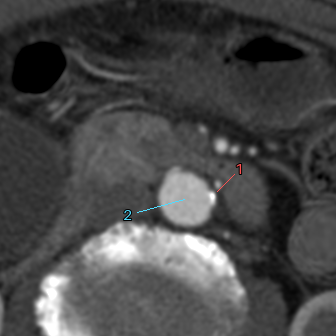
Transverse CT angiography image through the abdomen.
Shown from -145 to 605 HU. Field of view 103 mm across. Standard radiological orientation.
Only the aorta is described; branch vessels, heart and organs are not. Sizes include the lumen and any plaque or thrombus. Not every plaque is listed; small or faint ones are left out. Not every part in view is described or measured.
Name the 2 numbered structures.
1. Wall calcification in the abdominal aorta.
2. Lumen of the abdominal aorta.
No aneurysm, dissection or stenosis here. Atherosclerosis, with aortic wall calcification.